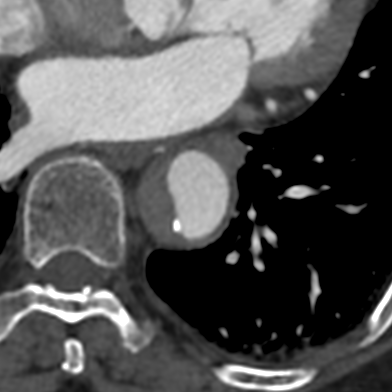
CT angiography of the chest, axial slice.
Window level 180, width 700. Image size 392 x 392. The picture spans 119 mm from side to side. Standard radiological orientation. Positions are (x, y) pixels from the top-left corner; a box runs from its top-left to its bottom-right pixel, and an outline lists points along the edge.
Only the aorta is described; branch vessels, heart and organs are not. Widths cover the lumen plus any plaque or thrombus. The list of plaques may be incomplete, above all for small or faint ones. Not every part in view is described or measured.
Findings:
Descending aorta (148, 151)-(233, 240): dissection, with two lumens, about 27 mm across. True lumen: outline (184, 151) (206, 153) (218, 163) (226, 182) (224, 213) (211, 231) (193, 238) (180, 230) (177, 202) (168, 180) (172, 163), about 320 HU. False lumen: outline (167, 161) (171, 163) (167, 175) (169, 191) (178, 213) (171, 229) (181, 232) (183, 240) (161, 231) (148, 211) (148, 184), on the right side; (229, 209), on the left side.
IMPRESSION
Dissection of the descending aorta.